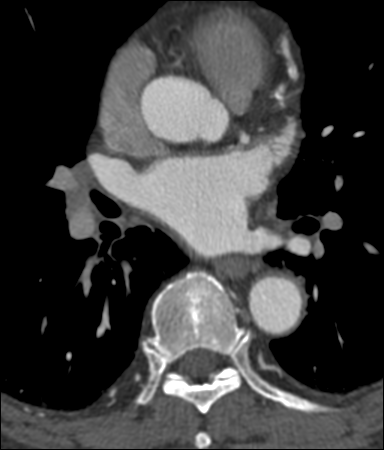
Transverse CT angiography image through the chest.
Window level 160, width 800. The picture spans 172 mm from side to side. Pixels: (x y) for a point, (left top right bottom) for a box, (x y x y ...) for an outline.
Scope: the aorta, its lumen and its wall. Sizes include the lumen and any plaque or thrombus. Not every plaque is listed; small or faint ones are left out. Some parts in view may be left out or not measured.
FINDINGS
Descending thoracic aorta outline (265 272 284 273 296 285 299 293 297 316 285 329 266 329 258 323 251 310 252 282): not aneurysmal, dissected or narrowed, about 22 mm wide, cut at a slant. Non-calcified plaque or thrombus: (271 275), along the anterior wall.
Impression:
No aneurysm, dissection or stenosis here. Atherosclerosis, with non-calcified plaque or thrombus.